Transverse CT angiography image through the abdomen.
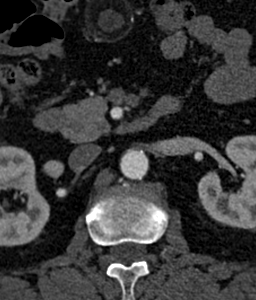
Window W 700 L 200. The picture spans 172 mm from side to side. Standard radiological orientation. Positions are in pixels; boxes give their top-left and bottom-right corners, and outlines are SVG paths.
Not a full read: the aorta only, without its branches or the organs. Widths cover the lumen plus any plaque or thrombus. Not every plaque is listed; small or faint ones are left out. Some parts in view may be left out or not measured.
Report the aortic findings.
Abdominal aorta: outline M129 151H142L147 159V168L140 178H131L122 171V158Z
- finding: not aneurysmal, dissected or narrowed
- size: measuring 20 by 18 mm
- patent lumen: about 320 HU